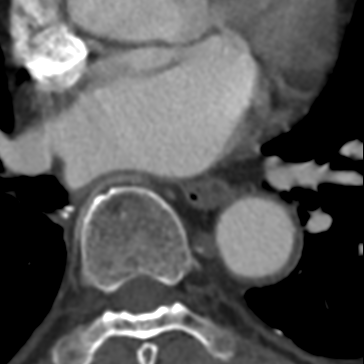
Transverse CT angiography image through the chest.
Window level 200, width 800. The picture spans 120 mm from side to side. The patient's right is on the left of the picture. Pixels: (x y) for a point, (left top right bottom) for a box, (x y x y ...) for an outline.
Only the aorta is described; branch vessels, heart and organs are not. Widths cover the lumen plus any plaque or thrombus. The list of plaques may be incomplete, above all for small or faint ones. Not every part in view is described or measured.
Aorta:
Descending thoracic aorta (212 188 302 278): single lumen, without aneurysm or stenosis, about 30 mm across. Patent lumen: (255 237), about 290 HU. Non-calcified plaque or thrombus: outline (246 188 273 190 290 200 296 209 302 223 302 243 288 268 283 268 282 264 291 249 293 229 277 205 263 199 238 201 221 216 217 227 212 226 222 202), along the left anterior wall, near 40 HU.
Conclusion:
No aneurysm, dissection or stenosis here. Atherosclerosis, with non-calcified plaque or thrombus.